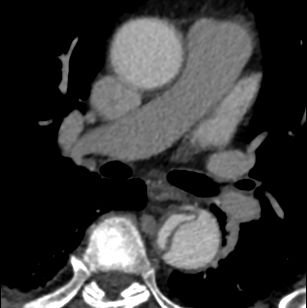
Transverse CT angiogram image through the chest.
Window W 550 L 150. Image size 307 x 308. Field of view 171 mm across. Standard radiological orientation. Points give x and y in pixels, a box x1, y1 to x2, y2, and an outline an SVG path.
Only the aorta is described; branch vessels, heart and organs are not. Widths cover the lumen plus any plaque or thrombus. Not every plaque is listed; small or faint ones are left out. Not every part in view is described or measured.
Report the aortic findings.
Ascending aorta x1=114 y1=21 x2=179 y2=86: borderline calibre; not dissected or narrowed, about 37 mm across.
Descending aorta x1=155 y1=207 x2=217 y2=270: dissection, with two lumens, diameter about 35 mm. True lumen: outline M173 215L193 217L180 220L169 231L162 247L158 242L160 236L158 233Z, on the right anterior side, about 250 HU. False lumen: (x=196, y=244), along the left posterior wall, near 250 HU. Non-calcified wall material: (x=190, y=211), along the anterior wall.
The ascending aorta is spared here and on the rest of the scan: Stanford type B.